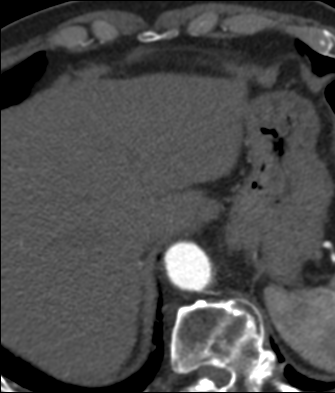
Axial CT angiography image of the aorta.
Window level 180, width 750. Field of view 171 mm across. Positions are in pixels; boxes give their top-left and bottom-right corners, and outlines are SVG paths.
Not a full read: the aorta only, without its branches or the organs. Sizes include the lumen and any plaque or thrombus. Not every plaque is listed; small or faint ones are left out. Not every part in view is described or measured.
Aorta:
Aorta x1=165 y1=242 x2=210 y2=290: no aneurysm, dissection or stenosis, short axis about 22 mm (oblique cut). Contrast-filled lumen: near 530 HU.
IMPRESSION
No aneurysm, dissection or stenosis here.